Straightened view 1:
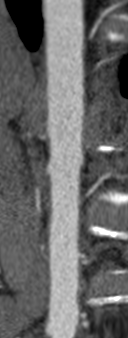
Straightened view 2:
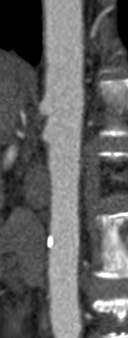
Straightened (curved planar) CT angiography reformats of the aorta in two planes at right angles.
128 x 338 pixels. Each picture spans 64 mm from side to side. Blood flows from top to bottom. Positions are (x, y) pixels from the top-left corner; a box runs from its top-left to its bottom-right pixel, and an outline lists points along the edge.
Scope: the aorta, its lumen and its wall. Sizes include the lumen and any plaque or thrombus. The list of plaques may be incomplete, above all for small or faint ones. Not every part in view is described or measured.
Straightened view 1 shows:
Aorta from the diaphragm to the abdominal part (44, 0)-(83, 337): single lumen, without aneurysm or stenosis, greatest width here about 18 mm.
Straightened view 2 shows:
Aorta from the diaphragm to the abdominal part (43, 0)-(83, 337): not aneurysmal, dissected or narrowed, greatest width here about 19 mm. Wall calcification: (50, 242).
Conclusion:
No aneurysm, dissection or stenosis here. Atherosclerosis, with aortic wall calcification.